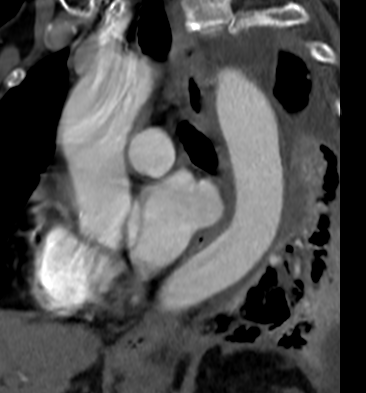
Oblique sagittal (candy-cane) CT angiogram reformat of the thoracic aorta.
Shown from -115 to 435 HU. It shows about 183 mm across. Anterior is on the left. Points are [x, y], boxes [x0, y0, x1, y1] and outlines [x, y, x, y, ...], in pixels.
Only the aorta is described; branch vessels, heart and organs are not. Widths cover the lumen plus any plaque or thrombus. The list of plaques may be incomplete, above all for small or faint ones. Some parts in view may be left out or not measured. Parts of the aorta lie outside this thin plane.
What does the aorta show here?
Aorta from the ascending part to the arch [57, 48, 152, 195]: single lumen, without dissection or stenosis; this cut does not show the true width, up to about 34 mm wide on this picture.
Descending aorta outline [226, 68, 241, 72, 257, 86, 274, 113, 278, 151, 285, 171, 282, 222, 262, 254, 264, 257, 239, 280, 190, 307, 181, 310, 163, 308, 162, 287, 171, 274, 214, 241, 231, 224, 235, 211, 233, 168, 215, 105, 217, 76]: no aneurysm, dissection or stenosis, greatest width here about 27 mm.